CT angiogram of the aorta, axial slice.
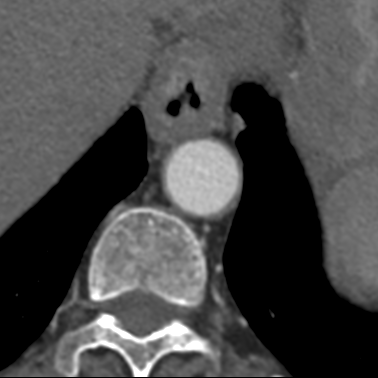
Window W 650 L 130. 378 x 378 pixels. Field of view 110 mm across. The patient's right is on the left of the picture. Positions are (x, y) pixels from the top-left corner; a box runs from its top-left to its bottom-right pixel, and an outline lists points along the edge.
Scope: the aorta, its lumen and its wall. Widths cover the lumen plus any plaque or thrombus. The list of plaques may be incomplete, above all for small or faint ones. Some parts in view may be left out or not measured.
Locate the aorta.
(167, 141)-(237, 216).
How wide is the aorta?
23 x 21 mm.
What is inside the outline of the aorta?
Contrast-filled lumen: near 280 HU.
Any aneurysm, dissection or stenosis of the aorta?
No aneurysm, dissection or stenosis.